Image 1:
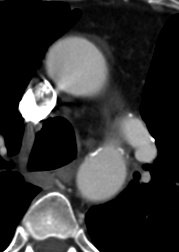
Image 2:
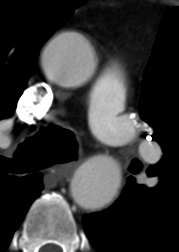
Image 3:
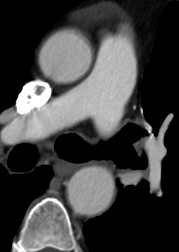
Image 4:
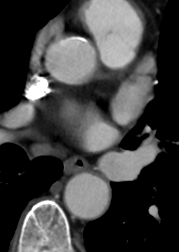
Axial CT angiography series of the aorta from top to bottom.
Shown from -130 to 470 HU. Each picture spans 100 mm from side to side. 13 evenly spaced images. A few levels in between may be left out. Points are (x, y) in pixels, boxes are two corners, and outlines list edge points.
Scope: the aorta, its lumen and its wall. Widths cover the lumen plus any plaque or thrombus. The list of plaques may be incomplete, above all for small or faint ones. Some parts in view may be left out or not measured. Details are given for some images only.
Image 4. Ascending aorta outline (54, 37) (77, 37) (86, 40) (94, 49) (93, 68) (76, 83) (61, 81) (48, 70) (47, 52): no aneurysm, dissection or stenosis, measuring 28 by 26 mm. Descending thoracic aorta outline (82, 174) (95, 176) (102, 180) (110, 190) (110, 200) (100, 214) (81, 216) (71, 214) (65, 207) (67, 185) (76, 176): no aneurysm, dissection or stenosis, measuring 26 by 24 mm.
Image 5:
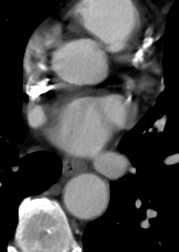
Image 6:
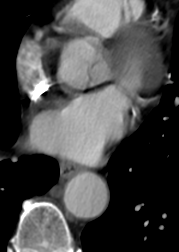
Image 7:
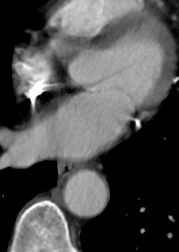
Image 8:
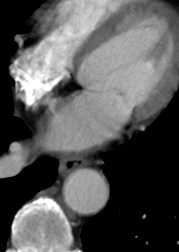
Image 6. Descending thoracic aorta outline (82, 173) (94, 174) (107, 188) (107, 207) (92, 216) (77, 216) (65, 203) (67, 185) (78, 174): single lumen, without aneurysm or stenosis, about 25 mm across.
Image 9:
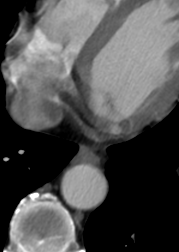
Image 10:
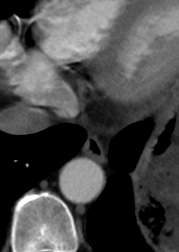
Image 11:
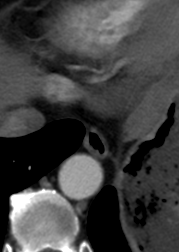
Image 9. Descending thoracic aorta outline (82, 164) (86, 164) (101, 174) (108, 185) (105, 198) (100, 203) (90, 207) (77, 207) (71, 204) (60, 192) (60, 180) (69, 170): no aneurysm, dissection or stenosis, measuring 27 by 23 mm.
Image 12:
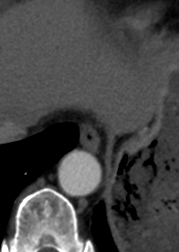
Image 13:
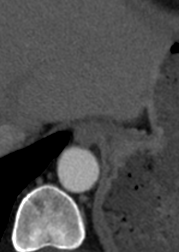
Image 12. Descending thoracic aorta outline (74, 152) (88, 154) (99, 168) (99, 180) (94, 187) (90, 191) (79, 195) (67, 192) (60, 181) (60, 167) (65, 158): not aneurysmal, dissected or narrowed, diameter about 23 mm.
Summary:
No aneurysm, dissection or stenosis on these images. Atherosclerosis, with calcified plaque.